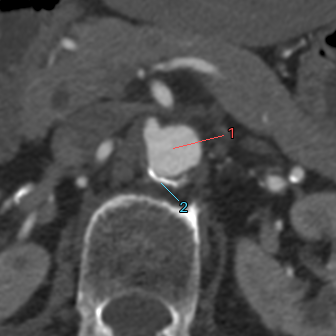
Axial CT angiography image of the abdomen.
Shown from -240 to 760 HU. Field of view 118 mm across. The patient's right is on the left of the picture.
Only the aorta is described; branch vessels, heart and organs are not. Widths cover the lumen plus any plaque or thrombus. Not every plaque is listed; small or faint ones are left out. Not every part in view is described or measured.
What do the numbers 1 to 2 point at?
1. Patent lumen of the abdominal aorta.
2. Calcified plaque in the abdominal aorta.
No aneurysm, dissection or stenosis here. Calcified plaque.